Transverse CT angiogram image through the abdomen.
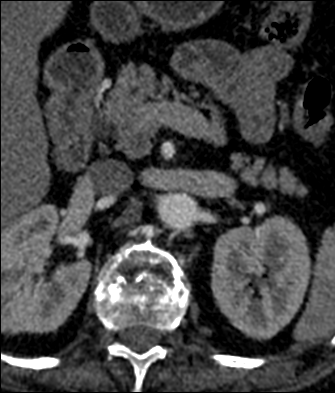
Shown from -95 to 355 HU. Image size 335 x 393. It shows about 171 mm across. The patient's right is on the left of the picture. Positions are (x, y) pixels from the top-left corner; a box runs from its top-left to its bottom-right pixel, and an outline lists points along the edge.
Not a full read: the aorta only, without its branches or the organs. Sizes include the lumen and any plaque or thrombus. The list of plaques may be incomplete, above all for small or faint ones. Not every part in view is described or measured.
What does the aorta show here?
Abdominal aorta: (160, 194)-(197, 227)
- finding: single lumen, without aneurysm or stenosis
- size: 20 x 17 mm